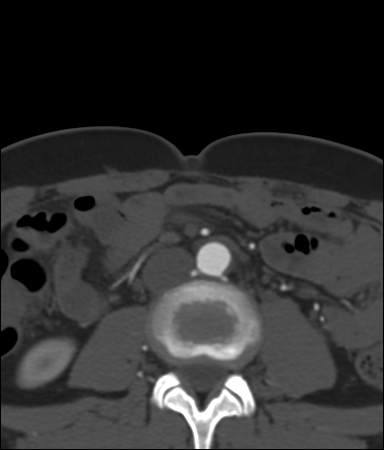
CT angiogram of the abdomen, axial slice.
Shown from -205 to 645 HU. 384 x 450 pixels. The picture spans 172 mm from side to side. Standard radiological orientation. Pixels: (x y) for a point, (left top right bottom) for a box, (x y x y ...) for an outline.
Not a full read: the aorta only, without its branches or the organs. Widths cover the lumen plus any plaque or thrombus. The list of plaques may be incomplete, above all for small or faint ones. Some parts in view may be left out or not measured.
Aorta:
Abdominal aorta outline (207 243 219 243 230 254 228 265 219 275 209 275 198 269 198 252): no aneurysm, dissection or stenosis, measuring 16 by 15 mm. Lumen: about 410 HU.
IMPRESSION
No aneurysm, dissection or stenosis here.